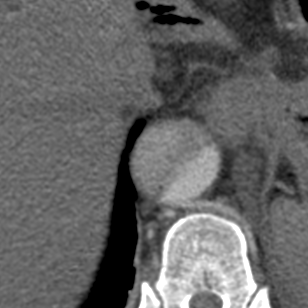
CT angiography of the chest, axial slice.
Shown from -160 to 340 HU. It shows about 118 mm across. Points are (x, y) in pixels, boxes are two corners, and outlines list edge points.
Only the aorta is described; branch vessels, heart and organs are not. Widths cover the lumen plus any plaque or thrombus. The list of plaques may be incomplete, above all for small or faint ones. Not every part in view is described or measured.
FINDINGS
Descending thoracic aorta (134, 120)-(217, 205): dissection, diameter about 32 mm. True lumen: outline (206, 147) (217, 154) (215, 175) (210, 182) (197, 195) (189, 196) (181, 204) (165, 200) (171, 183) (179, 175) (185, 175) (186, 163) (193, 161) (196, 164) (197, 157) (202, 156) (201, 152), along the left posterior wall. False lumen: outline (170, 120) (194, 122) (208, 133) (208, 139) (199, 156) (187, 161) (184, 169) (177, 169) (177, 178) (170, 183) (164, 196) (157, 200) (137, 182) (134, 154) (139, 142) (150, 131), on the right anterior side, near 100 HU. Non-calcified plaque or thrombus: (210, 143), on the left anterior side, near 70 HU.
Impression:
Dissection of the descending thoracic aorta.